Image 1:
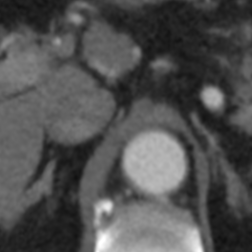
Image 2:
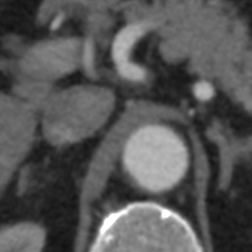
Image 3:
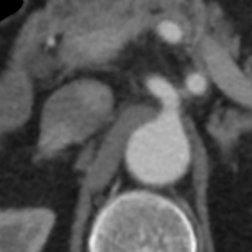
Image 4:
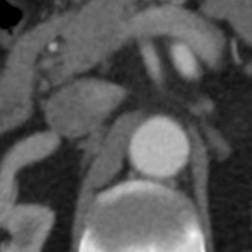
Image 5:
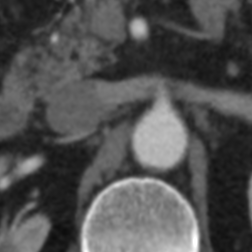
Consecutive axial CT angiogram images running from head to feet.
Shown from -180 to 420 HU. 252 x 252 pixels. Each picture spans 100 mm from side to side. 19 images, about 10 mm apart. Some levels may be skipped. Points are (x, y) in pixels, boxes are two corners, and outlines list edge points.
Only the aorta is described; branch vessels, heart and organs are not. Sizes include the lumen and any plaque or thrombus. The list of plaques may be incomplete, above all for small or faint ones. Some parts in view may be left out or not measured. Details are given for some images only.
Image 2. Aorta (126, 127)-(184, 188): not aneurysmal, dissected or narrowed, diameter about 23 mm.
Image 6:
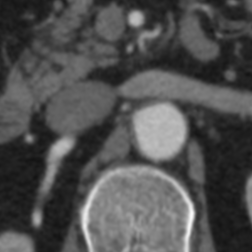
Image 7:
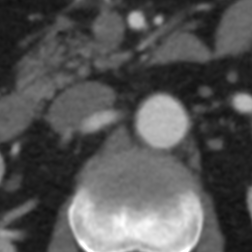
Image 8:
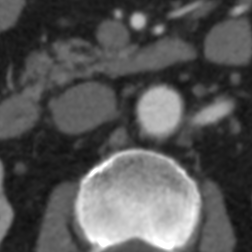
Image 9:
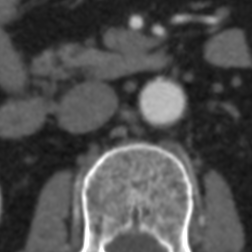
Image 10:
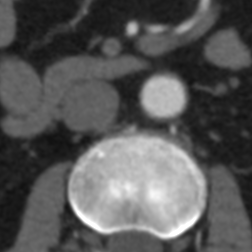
Image 6. Abdominal aorta (136, 105)-(184, 156): no aneurysm, dissection or stenosis, diameter about 20 mm.
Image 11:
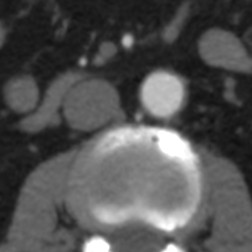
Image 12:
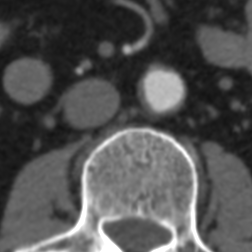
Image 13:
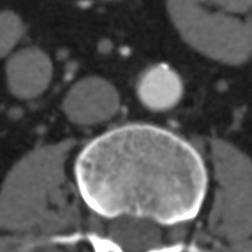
Image 13. Abdominal aorta (141, 66)-(179, 106): single lumen, without aneurysm or stenosis, 16 x 15 mm. Calcified plaque: (164, 66), along the anterior wall.
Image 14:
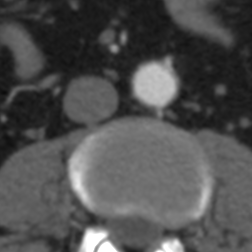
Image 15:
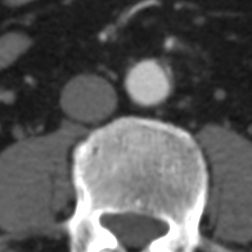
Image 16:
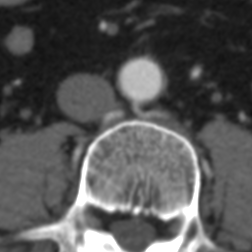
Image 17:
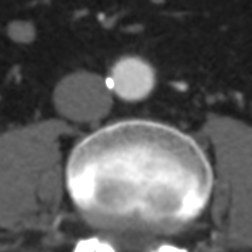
Image 16. Abdominal aorta (123, 61)-(159, 99): not aneurysmal, dissected or narrowed, measuring 16 by 15 mm.
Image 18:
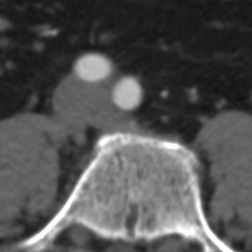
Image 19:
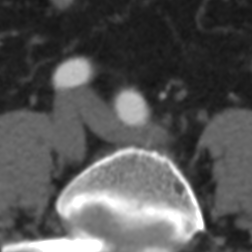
Image 19. Right iliac artery (74, 72): no dissection or stenosis seen.
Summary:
No aneurysm, dissection or stenosis on these images. Atherosclerosis, with aortic wall calcification.